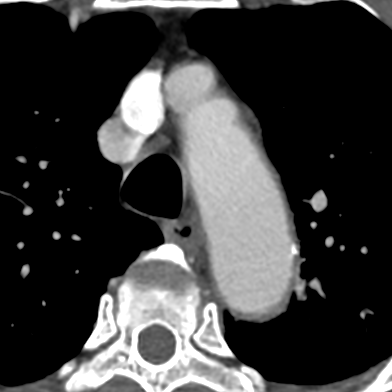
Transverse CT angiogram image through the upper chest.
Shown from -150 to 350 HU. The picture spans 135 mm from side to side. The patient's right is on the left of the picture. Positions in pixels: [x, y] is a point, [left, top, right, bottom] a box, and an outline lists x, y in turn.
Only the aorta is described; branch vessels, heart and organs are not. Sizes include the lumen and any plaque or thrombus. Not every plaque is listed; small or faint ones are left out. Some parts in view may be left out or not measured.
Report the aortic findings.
Aortic arch outline [186, 65, 205, 65, 213, 75, 215, 93, 235, 105, 241, 127, 280, 193, 289, 233, 299, 247, 286, 305, 260, 320, 236, 316, 214, 286, 207, 232, 187, 179, 185, 134, 172, 107, 172, 89]: single lumen, without aneurysm or stenosis, seen along its length, about 29 mm in width. Non-calcified plaque or thrombus: [279, 307], near 80 HU. Wall calcification: [293, 250].